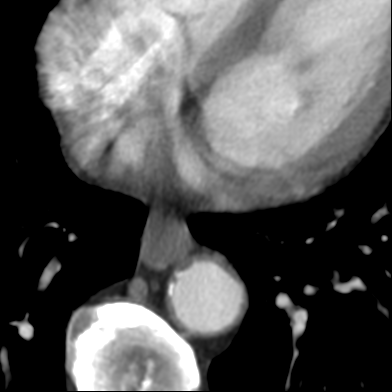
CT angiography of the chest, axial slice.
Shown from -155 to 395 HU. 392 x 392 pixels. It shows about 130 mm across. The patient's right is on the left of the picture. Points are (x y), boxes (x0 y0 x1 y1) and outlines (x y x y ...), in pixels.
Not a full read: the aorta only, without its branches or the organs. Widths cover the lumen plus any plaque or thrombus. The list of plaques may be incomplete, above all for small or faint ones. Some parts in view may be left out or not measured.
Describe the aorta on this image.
Descending aorta (166 259 246 337): no aneurysm, dissection or stenosis, 27 x 26 mm. Patent lumen: outline (201 263 219 267 240 290 236 314 215 331 191 329 185 325 172 302 172 288 180 275). Non-calcified wall material: outline (221 263 229 265 240 276 241 285 229 277 220 267), on the left anterior side.